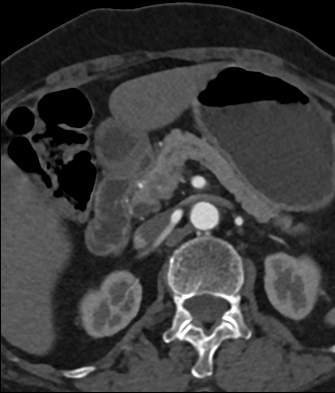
Axial CT angiography image of the abdomen.
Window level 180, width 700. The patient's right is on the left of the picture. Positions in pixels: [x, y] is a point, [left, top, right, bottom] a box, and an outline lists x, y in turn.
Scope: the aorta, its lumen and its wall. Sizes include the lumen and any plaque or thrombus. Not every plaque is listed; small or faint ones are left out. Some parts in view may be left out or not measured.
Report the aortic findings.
[{"segment": "abdominal aorta", "location": "[190, 202, 218, 228]", "finding": "no aneurysm, dissection or stenosis"}]